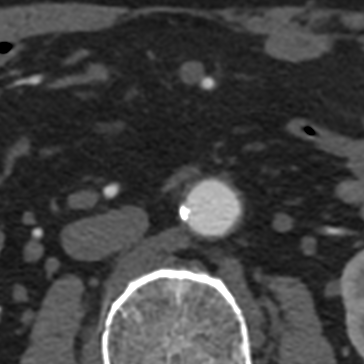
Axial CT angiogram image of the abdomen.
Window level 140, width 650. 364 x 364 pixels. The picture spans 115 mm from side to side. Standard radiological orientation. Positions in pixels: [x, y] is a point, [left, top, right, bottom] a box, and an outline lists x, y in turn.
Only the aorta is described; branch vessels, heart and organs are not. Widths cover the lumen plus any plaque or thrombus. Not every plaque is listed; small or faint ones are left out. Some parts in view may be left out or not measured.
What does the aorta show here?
Abdominal aorta outline [204, 182, 225, 187, 236, 200, 236, 215, 221, 232, 201, 232, 182, 215, 182, 204]: not aneurysmal, dissected or narrowed, measuring 17 by 16 mm. Lumen: about 280 HU. Wall calcification: [183, 212], on the right side.